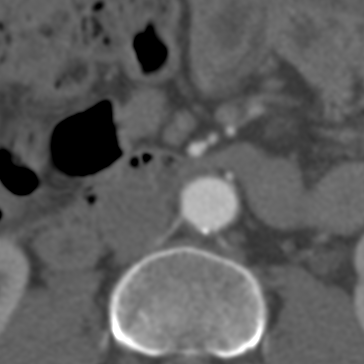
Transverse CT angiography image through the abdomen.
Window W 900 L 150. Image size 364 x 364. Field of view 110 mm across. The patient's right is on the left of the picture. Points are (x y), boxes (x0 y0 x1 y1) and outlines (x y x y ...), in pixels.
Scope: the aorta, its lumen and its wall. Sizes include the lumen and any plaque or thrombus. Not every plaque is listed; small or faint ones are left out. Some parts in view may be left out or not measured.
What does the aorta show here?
Abdominal aorta outline (197 180 228 182 238 199 233 219 211 234 199 234 183 214 185 189): single lumen, without aneurysm or stenosis, 17 x 16 mm. Patent lumen: near 340 HU.